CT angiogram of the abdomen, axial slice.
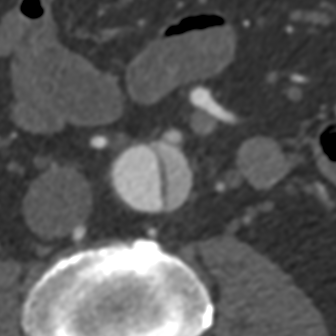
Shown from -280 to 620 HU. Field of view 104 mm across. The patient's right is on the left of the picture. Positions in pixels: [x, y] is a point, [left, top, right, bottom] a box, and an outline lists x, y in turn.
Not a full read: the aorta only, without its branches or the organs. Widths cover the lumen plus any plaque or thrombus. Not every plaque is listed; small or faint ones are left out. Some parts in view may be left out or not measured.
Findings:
Abdominal aorta [114, 143, 189, 209]: dissection, 24 x 21 mm. True lumen: outline [137, 145, 151, 145, 157, 155, 161, 209, 136, 209, 116, 191, 114, 163, 125, 150], on the right side, near 340 HU. False lumen: outline [156, 143, 171, 145, 183, 157, 189, 172, 187, 194, 178, 205, 171, 202, 166, 163, 155, 152], along the left wall, near 230 HU.
Impression:
Dissection of the abdominal aorta.